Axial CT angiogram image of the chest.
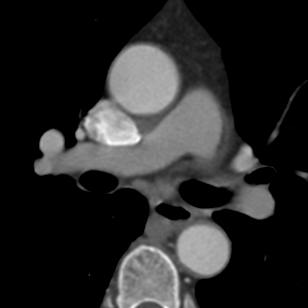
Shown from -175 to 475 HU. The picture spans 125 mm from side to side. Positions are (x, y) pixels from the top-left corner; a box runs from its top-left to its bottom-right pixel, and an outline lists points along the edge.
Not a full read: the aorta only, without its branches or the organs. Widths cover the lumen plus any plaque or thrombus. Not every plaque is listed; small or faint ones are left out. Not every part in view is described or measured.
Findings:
Ascending aorta (111, 46)-(176, 113): no aneurysm, dissection or stenosis, about 27 mm across.
Descending aorta (177, 221)-(230, 274): single lumen, without aneurysm or stenosis, about 22 mm across. Lumen: near 260 HU.
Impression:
No aneurysm, dissection or stenosis here.